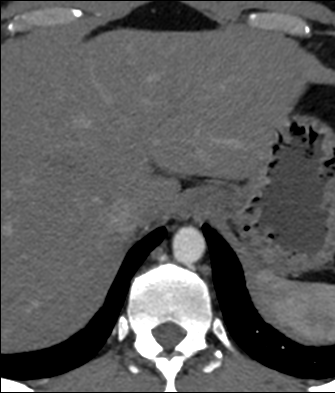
Transverse CT angiography image through the aorta.
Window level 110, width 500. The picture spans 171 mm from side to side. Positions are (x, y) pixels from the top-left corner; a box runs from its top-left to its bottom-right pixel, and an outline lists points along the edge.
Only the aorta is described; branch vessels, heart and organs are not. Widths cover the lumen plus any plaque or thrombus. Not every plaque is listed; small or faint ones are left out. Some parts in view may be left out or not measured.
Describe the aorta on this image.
Aorta (174, 228)-(202, 262): normal, 18 x 15 mm.